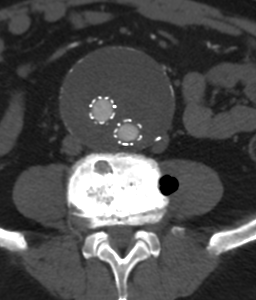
CT angiography of the abdomen, axial slice.
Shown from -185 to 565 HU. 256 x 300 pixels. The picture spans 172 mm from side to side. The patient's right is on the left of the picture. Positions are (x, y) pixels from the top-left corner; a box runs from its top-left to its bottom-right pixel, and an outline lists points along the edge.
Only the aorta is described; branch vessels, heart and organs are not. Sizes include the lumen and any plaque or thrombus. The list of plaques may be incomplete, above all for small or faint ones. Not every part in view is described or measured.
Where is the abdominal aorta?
(63, 47)-(173, 150).
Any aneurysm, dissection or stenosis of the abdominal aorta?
Aneurysmal dilatation.
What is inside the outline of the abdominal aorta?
Contrast-filled lumen: outline (103, 99) (109, 104) (110, 108) (114, 109) (114, 112) (109, 114) (108, 123) (105, 119) (97, 121) (94, 116) (94, 105), on the right posterior side; outline (127, 123) (133, 123) (140, 129) (140, 132) (134, 135) (134, 139) (128, 140) (119, 135) (119, 129), on the posterior side. Non-calcified wall material: (131, 81), nearly circumferential, about 20 HU. Calcified plaque: (158, 138), along the left posterior wall. A stent is in place; its struts show as bright spots around the lumen.
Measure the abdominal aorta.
About 73 mm across.